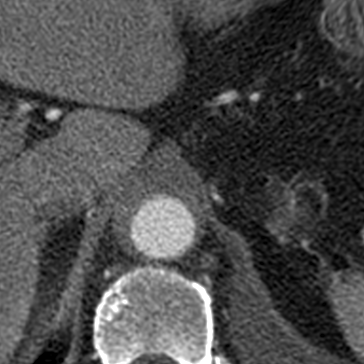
Transverse CT angiography image through the aorta.
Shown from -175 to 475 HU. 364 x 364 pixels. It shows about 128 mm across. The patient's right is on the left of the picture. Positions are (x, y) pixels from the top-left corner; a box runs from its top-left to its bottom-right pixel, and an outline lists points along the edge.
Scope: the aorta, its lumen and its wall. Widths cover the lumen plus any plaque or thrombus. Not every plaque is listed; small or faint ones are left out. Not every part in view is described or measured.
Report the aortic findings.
[{"segment": "aorta", "location": "outline (149, 178) (180, 181) (197, 197) (203, 210) (203, 228) (194, 246) (167, 260) (132, 254) (120, 242) (115, 228) (115, 216) (122, 197) (136, 183)", "finding": "dissection, with two lumens", "size": "32 x 29 mm", "true lumen": "outline (155, 197) (161, 197) (164, 202) (168, 197) (178, 200) (194, 220) (190, 244) (179, 249) (174, 256) (149, 256) (140, 251) (132, 239) (132, 221) (145, 201), near 310 HU", "false lumen": "(133, 200), on the right anterior side, about 70 HU"}]